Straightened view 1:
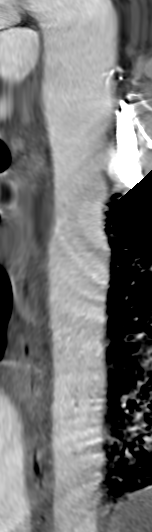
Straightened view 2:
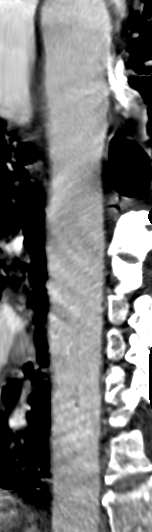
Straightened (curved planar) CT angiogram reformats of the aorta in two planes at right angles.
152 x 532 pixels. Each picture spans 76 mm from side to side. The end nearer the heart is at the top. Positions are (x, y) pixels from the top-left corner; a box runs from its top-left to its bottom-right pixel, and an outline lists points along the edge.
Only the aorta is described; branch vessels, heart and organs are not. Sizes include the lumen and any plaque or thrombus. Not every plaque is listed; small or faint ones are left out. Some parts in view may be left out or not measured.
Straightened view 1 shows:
Aorta from the ascending part to the descending thoracic part (32, 0)-(115, 531): slightly wide in the ascending part (borderline), with no dissection or stenosis, up to about 36 mm wide on this picture.
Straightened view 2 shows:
Aorta from the ascending part to the descending thoracic part (37, 0)-(115, 531): single lumen, without dissection or stenosis; this cut does not show the true width, greatest width here about 34 mm. Non-calcified plaque or thrombus: (43, 113).
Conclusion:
Borderline calibre of the ascending aorta. Atherosclerosis, with non-calcified plaque or thrombus.